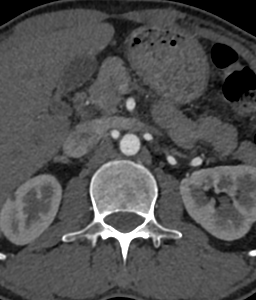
CT angiography of the abdomen, axial slice.
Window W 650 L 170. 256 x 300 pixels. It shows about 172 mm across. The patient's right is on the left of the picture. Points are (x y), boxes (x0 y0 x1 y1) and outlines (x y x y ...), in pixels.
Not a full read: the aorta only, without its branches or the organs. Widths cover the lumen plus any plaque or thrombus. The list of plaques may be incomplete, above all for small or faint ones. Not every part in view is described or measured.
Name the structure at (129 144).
Lumen of the abdominal aorta.
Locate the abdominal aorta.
(120 134 139 154).
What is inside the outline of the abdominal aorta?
Lumen: near 330 HU.
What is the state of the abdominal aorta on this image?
Unremarkable.
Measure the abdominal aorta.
Measuring 14 by 13 mm.